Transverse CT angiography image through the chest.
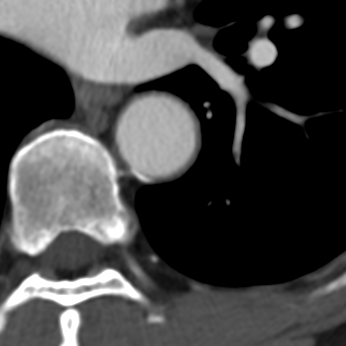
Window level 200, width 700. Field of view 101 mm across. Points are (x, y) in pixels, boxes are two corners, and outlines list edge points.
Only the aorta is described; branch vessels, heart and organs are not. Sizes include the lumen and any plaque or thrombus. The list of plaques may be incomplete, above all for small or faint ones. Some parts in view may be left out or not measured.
Findings:
Descending aorta (114, 99)-(193, 181): single lumen, without aneurysm or stenosis, measuring 25 by 23 mm. Non-calcified wall material: (120, 157), on the right posterior side.
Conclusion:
No aneurysm, dissection or stenosis here. Atherosclerosis, with non-calcified plaque or thrombus.